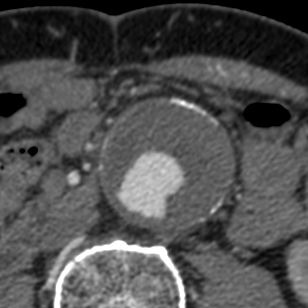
CT angiogram of the abdomen, axial slice.
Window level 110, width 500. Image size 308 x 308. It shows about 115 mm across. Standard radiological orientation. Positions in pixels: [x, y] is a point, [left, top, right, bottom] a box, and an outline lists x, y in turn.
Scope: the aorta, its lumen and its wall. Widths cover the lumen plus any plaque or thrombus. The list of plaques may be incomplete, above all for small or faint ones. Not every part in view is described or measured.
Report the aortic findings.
Abdominal aorta [102, 96, 231, 231]: aneurysmal dilatation, diameter about 50 mm. Lumen: [145, 188], on the right posterior side, about 220 HU. Non-calcified wall material: [184, 136], nearly circumferential, about 40 HU.